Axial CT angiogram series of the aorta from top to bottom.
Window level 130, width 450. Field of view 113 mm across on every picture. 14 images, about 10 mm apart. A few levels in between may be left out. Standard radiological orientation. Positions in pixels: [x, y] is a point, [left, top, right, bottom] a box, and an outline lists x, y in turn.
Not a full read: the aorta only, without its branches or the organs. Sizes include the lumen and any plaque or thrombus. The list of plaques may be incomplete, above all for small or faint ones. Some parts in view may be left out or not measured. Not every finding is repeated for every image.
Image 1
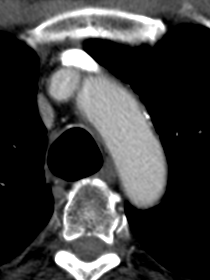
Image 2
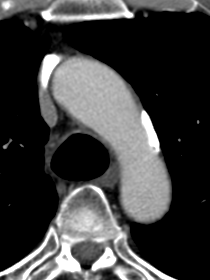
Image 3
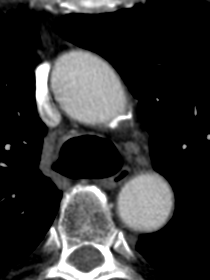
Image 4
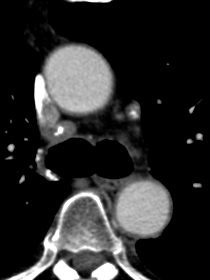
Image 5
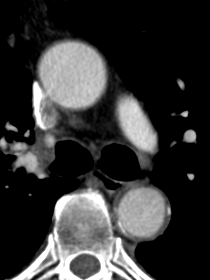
Image 5. Ascending aorta [39, 42, 105, 107]: slightly wide (borderline), with no dissection or stenosis, 36 x 35 mm. Descending thoracic aorta [113, 186, 170, 241]: single lumen, without aneurysm or stenosis, about 30 mm across. Lumen: [141, 212]. Non-calcified plaque or thrombus: [118, 201], along the right anterior wall; [155, 234], along the left posterior wall.
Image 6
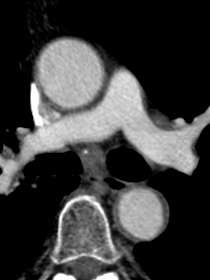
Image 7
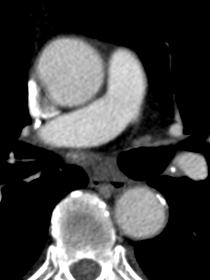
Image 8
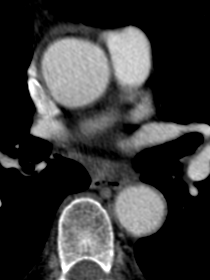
Image 7. Ascending aorta [38, 38, 102, 105]: borderline in width, below aneurysm size; no dissection or stenosis, 37 x 34 mm. Descending thoracic aorta [111, 183, 167, 238]: not aneurysmal, dissected or narrowed, about 30 mm across. Lumen: [140, 212]. Non-calcified plaque or thrombus: [121, 192], on the right anterior side. Calcified plaque: [162, 201], on the left side.
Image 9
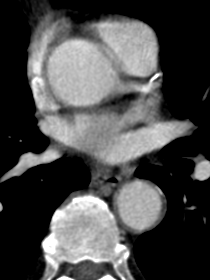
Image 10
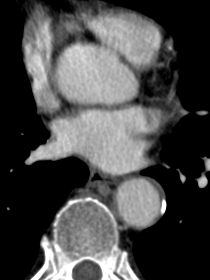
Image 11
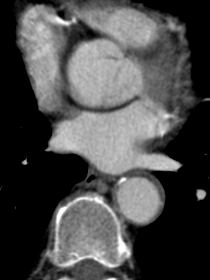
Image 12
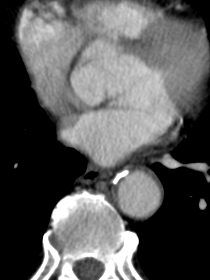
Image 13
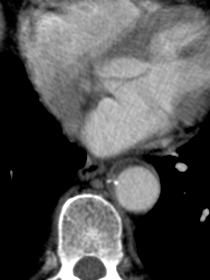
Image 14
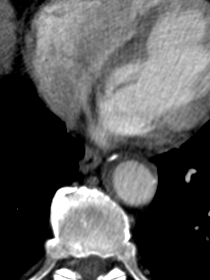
Image 13. Descending thoracic aorta [109, 159, 157, 208]: single lumen, without aneurysm or stenosis, about 27 mm across. Lumen: [136, 188]. Non-calcified plaque or thrombus: [112, 188], on the right side; [129, 163], along the anterior wall.
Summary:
Mild dilatation of the descending thoracic aorta, seen on image 4. Borderline calibre of the ascending aorta, seen from images 4 to 11. No dissection or stenosis on these images. Atherosclerosis, with calcified and non-calcified wall material.